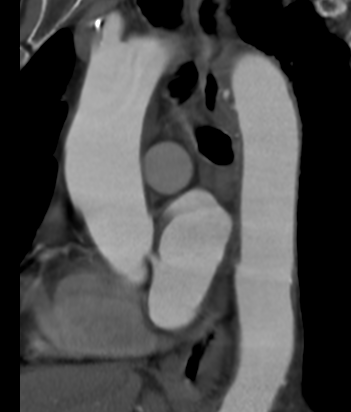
CT angiogram, oblique sagittal view along the aortic arch.
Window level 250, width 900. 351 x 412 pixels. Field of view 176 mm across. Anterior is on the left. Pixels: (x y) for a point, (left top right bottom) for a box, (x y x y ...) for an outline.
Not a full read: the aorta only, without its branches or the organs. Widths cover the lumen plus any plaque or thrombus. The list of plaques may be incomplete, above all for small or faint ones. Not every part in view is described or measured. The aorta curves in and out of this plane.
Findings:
Aorta from the ascending part to the arch outline (102 32 123 32 124 39 133 35 157 37 172 43 174 50 145 110 139 147 145 204 153 223 151 243 94 243 85 219 74 206 67 189 65 140 80 98 91 45 101 38): slightly wide in the ascending part (borderline), with no dissection or stenosis, greatest width here about 38 mm.
Aorta from the descending thoracic part to the diaphragm outline (246 52 261 54 278 67 296 109 299 151 294 203 294 281 290 289 293 350 284 383 269 411 218 411 239 363 235 264 239 263 241 255 243 135 232 106 230 74 236 58): not aneurysmal, dissected or narrowed, up to about 30 mm wide on this picture.
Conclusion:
Borderline calibre of the ascending aorta.